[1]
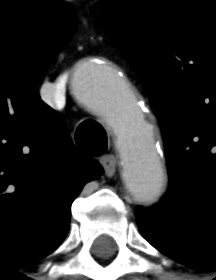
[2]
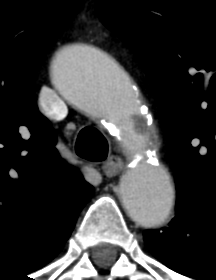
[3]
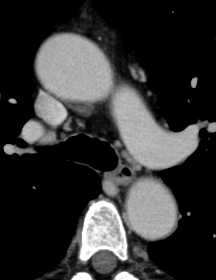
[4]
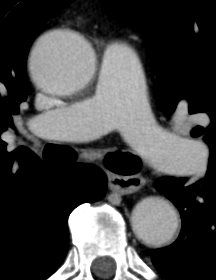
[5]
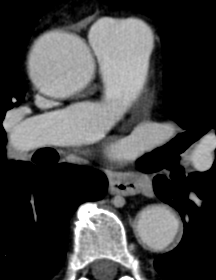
CT of the aorta, axial stack going downward.
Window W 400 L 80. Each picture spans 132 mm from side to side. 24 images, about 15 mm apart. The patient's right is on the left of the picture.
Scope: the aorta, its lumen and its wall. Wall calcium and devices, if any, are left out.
Images 1 to 5: ascending aorta, aortic arch and descending aorta.
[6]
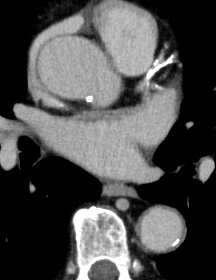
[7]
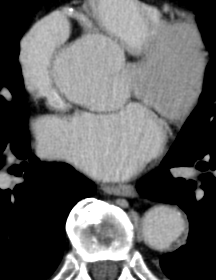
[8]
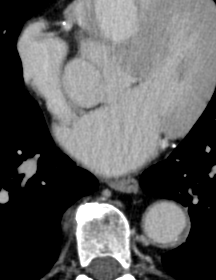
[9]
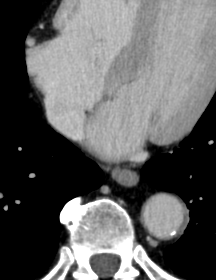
Images 6 to 9: ascending aorta and descending aorta.
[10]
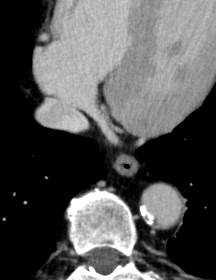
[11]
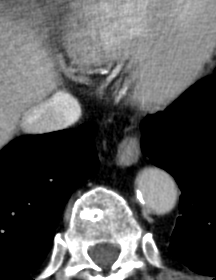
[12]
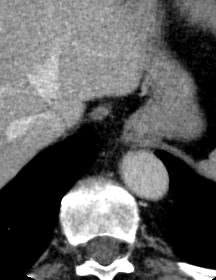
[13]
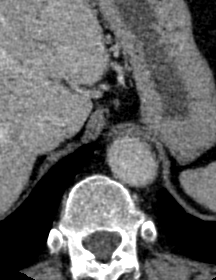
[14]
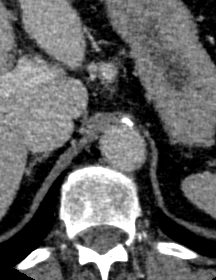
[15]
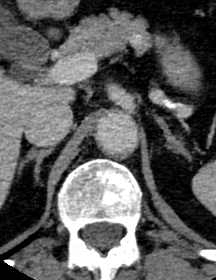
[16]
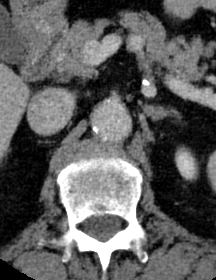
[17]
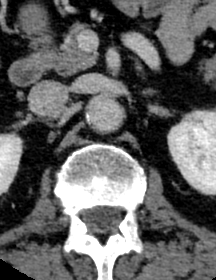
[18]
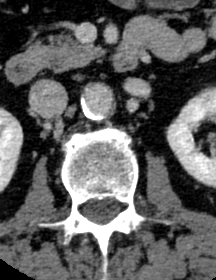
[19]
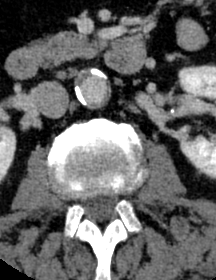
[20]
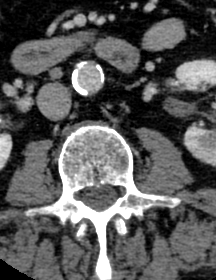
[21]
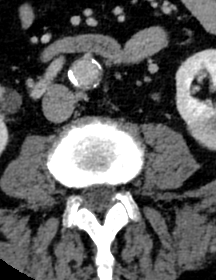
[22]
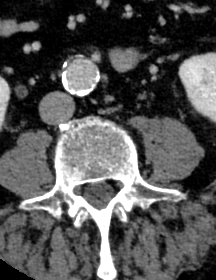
Images 18-22 pass through the abdominal aorta.
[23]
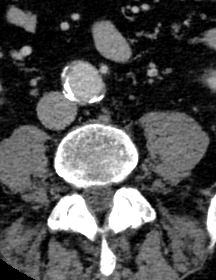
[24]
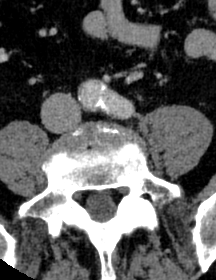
Images 23-24 pass through the abdominal aorta and aortic bifurcation.
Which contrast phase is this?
Contrast-enhanced, venous phase. The aortic blood measures about 140 HU.
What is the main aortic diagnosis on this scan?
No significant aortic disease.